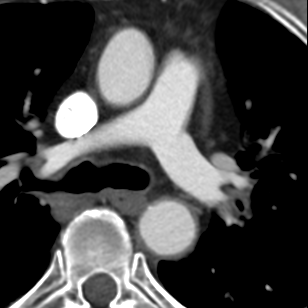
Transverse CT angiogram image through the chest.
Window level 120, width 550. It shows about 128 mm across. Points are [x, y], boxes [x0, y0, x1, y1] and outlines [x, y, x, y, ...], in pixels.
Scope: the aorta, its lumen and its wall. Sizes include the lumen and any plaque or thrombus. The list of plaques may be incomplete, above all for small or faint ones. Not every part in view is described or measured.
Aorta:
Ascending aorta [99, 31, 151, 103]: single lumen, without aneurysm or stenosis, about 22 mm wide, cut at a slant. Patent lumen: near 280 HU.
Descending thoracic aorta [141, 202, 204, 261]: not aneurysmal, dissected or narrowed, about 26 mm across. Patent lumen: [167, 227], near 270 HU. Non-calcified wall material: [198, 217], along the left wall, near 40 HU.
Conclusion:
No aneurysm, dissection or stenosis here. Atherosclerosis, with non-calcified plaque or thrombus.